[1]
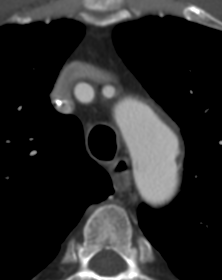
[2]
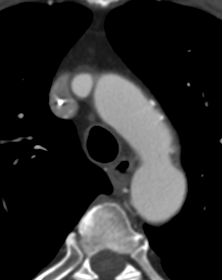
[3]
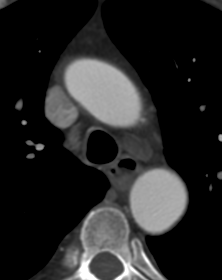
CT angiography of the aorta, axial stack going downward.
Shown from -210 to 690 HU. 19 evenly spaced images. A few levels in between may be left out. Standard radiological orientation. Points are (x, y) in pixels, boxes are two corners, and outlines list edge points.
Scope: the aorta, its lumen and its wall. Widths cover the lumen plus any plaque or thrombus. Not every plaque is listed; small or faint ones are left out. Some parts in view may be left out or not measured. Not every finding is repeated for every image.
Image 1. Aortic arch (115, 99)-(179, 203): no aneurysm, dissection or stenosis.
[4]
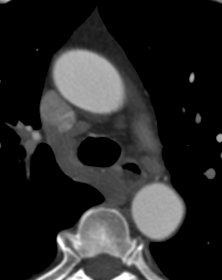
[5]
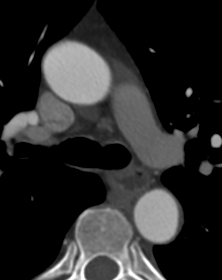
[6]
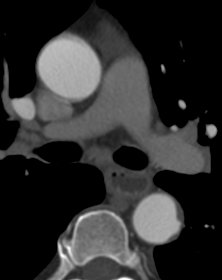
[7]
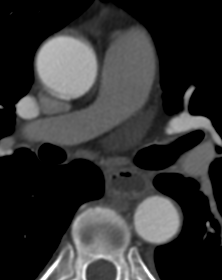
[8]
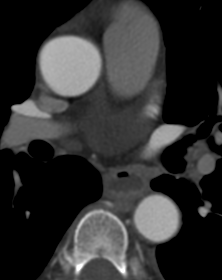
Image 6. Ascending aorta (37, 36)-(99, 98): single lumen, without aneurysm or stenosis. Descending aorta (133, 195)-(182, 242): single lumen, without aneurysm or stenosis. Non-calcified plaque or thrombus: (179, 215), on the left side.
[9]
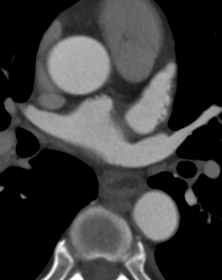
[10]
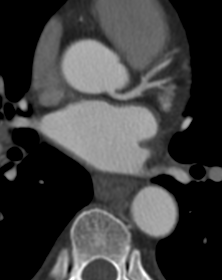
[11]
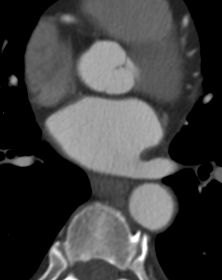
Image 11. Descending aorta (130, 185)-(172, 228): no aneurysm, dissection or stenosis.
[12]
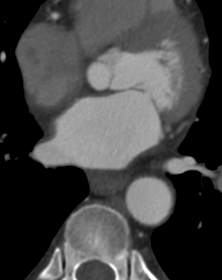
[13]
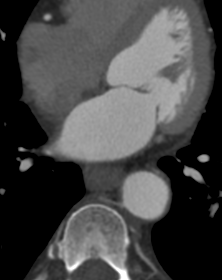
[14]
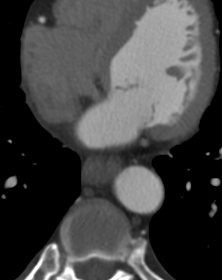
Image 13. Descending aorta (123, 172)-(167, 218): no aneurysm, dissection or stenosis.
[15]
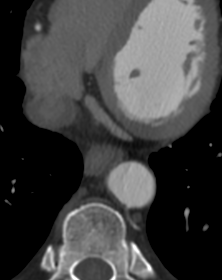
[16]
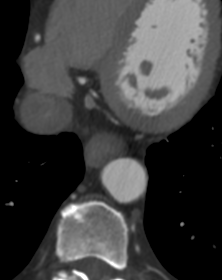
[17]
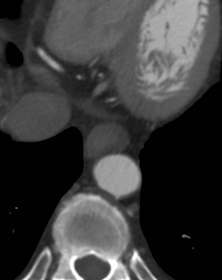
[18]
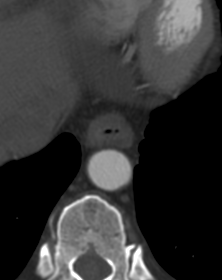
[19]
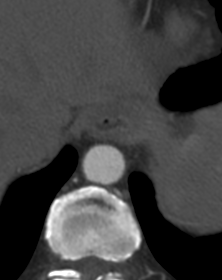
Image 18. Aorta (89, 150)-(129, 189): not aneurysmal, dissected or narrowed.
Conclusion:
No aneurysm, dissection or stenosis on these images. Atherosclerosis, with calcified and non-calcified wall material.